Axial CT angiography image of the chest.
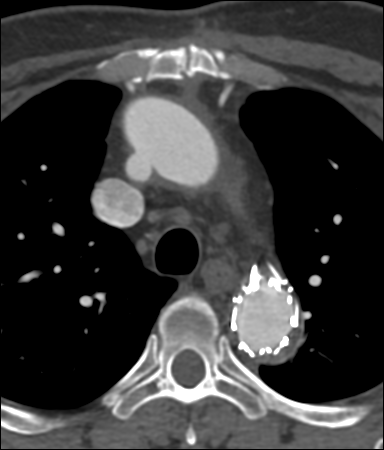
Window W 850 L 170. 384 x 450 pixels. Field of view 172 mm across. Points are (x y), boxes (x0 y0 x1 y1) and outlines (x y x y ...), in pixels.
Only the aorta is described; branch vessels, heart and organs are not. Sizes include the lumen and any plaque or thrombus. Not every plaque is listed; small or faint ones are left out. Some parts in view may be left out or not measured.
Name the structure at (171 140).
Contrast-filled lumen of the ascending aorta.
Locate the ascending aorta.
(125 98 216 185).
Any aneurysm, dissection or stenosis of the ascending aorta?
Not aneurysmal, dissected or narrowed.
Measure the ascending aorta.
About 32 mm wide, cut at a slant.
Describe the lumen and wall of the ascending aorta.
Contrast-filled lumen: near 340 HU.
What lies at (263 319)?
Contrast-filled lumen of the descending aorta.
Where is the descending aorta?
(231 270 299 365).
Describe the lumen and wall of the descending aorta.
Contrast-filled lumen: (263 319), about 340 HU. Non-calcified plaque or thrombus: (294 339), on the left posterior side, about 60 HU. Bright stent struts ring the lumen.
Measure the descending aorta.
Short axis about 28 mm (oblique cut).
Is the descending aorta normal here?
Single lumen, without dissection or stenosis; this cut does not show the true width.